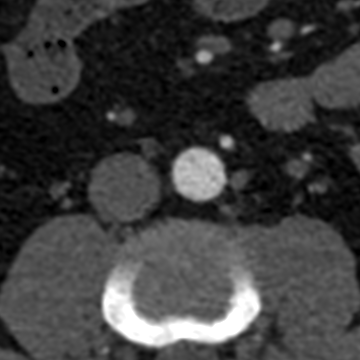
Transverse CT angiogram image through the abdomen.
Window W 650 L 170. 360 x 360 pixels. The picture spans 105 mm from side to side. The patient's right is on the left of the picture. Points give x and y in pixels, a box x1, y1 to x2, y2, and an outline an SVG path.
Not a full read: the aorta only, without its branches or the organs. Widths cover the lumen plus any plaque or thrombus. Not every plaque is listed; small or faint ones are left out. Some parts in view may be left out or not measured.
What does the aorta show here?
Abdominal aorta: x1=175 y1=150 x2=222 y2=197
- finding: normal
- size: diameter about 14 mm
- lumen: near 300 HU